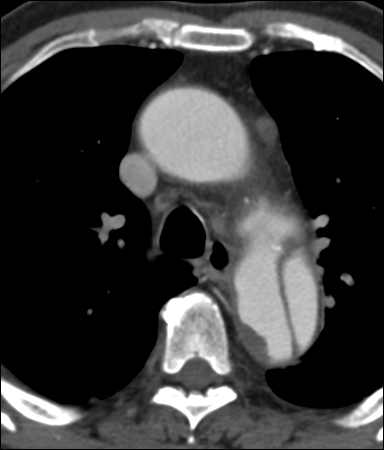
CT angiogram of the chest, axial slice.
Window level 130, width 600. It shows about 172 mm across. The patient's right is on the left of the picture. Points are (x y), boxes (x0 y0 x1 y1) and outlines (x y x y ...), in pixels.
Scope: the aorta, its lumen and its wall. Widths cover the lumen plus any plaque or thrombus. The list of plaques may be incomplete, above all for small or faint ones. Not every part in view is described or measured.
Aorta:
Ascending aorta (141 89 246 180): wider than usual, about 40 mm wide, cut at a slant.
Descending thoracic aorta (236 203 315 360): dissection, with two lumens, seen along its length, about 34 mm in width. True lumen: (265 242). False lumen: (294 287); (301 336).
Summary:
Mild dilatation of the ascending aorta. Dissection of the descending thoracic aorta. The ascending aorta is spared here and on the rest of the scan: Stanford type B.